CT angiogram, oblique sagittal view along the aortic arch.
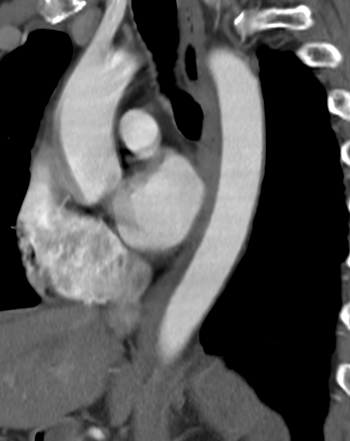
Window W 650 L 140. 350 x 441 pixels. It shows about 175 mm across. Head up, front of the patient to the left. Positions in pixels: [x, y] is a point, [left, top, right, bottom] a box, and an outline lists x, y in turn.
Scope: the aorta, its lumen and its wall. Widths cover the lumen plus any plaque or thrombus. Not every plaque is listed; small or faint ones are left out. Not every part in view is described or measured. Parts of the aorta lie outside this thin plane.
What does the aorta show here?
Ascending aorta [49, 49, 135, 178]: single lumen, without aneurysm or stenosis, greatest width here about 28 mm.
Descending aorta outline [215, 50, 238, 57, 257, 83, 261, 107, 260, 182, 244, 239, 231, 267, 185, 343, 165, 360, 159, 345, 165, 312, 203, 241, 221, 175, 223, 128, 220, 100, 209, 67, 209, 55]: not aneurysmal, dissected or narrowed, greatest width here about 20 mm.